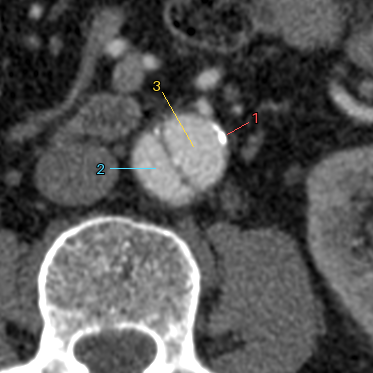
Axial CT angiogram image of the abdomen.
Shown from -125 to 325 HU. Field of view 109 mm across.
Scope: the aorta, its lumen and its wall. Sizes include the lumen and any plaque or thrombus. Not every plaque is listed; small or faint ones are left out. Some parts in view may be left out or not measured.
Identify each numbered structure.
1. Wall calcification in the abdominal aorta.
2. False lumen of the abdominal aorta.
3. True lumen of the abdominal aorta.
Dissection of the abdominal aorta. Aortic wall calcification.